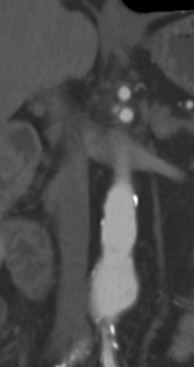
CT angiography of the abdomen, coronal view.
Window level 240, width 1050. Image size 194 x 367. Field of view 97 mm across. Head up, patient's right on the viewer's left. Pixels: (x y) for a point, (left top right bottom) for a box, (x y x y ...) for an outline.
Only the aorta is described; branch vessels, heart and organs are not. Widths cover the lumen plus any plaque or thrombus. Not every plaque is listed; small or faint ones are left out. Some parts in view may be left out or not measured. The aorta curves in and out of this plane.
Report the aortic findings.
Abdominal aorta (101 173 137 232): no aneurysm, dissection or stenosis, greatest width here about 16 mm. Calcified plaque: (135 198).
Abdominal aorta (81 229 139 330): aneurysm, up to about 24 mm wide on this picture. Non-calcified plaque or thrombus: outline (87 295 90 296 91 311 83 306 85 302 82 298); (88 286); (102 323). Calcified plaque: (112 329).